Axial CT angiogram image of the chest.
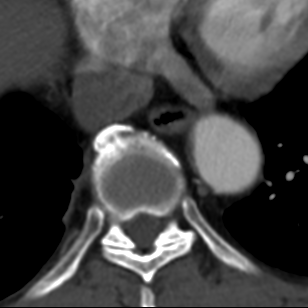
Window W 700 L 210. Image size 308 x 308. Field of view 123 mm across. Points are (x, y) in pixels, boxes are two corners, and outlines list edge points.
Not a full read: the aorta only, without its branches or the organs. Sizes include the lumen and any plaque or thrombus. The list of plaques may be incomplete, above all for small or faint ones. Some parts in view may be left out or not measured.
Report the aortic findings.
Descending aorta (190, 117)-(264, 195): mild dilatation, 33 x 30 mm. Patent lumen: outline (209, 117) (222, 117) (240, 127) (256, 146) (258, 161) (253, 178) (236, 190) (215, 190) (205, 180) (197, 163) (197, 124), about 290 HU. Non-calcified plaque or thrombus: (205, 184), on the right posterior side, near 70 HU.